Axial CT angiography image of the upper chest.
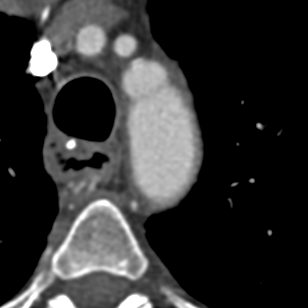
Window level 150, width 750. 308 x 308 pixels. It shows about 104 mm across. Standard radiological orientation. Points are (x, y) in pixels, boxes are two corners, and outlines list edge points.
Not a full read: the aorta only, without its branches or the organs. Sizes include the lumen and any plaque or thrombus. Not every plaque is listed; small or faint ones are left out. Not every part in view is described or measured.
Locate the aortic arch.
(124, 58)-(193, 197).
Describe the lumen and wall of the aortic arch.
Contrast-filled lumen: about 320 HU.
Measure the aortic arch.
Cut lengthwise, about 20 mm wide.
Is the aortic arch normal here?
Single lumen, without aneurysm or stenosis.